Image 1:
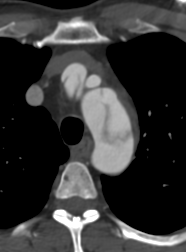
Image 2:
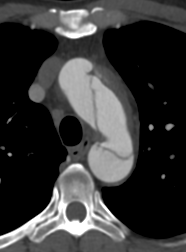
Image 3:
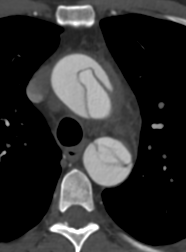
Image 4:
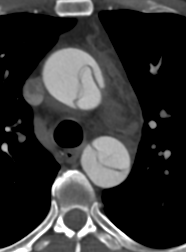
Axial CT angiography series of the aorta from top to bottom.
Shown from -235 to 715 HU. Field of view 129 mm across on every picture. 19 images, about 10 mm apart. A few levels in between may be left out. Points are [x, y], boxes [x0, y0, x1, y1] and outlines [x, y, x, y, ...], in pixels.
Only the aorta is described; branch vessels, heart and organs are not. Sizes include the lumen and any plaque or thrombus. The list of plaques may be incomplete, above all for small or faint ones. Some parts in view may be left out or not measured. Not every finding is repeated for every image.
Image 4. Ascending aorta outline [63, 49, 78, 49, 90, 56, 97, 64, 102, 76, 102, 87, 100, 90, 100, 101, 96, 106, 89, 109, 73, 107, 60, 101, 49, 92, 43, 78, 44, 67, 48, 59, 54, 53]: dissection, about 38 mm wide, cut at a slant. True lumen: [90, 95], on the left posterior side. False lumen: [61, 75], along the right anterior wall, near 420 HU. Descending thoracic aorta outline [100, 137, 111, 137, 119, 141, 124, 146, 129, 156, 129, 169, 125, 177, 117, 184, 108, 187, 96, 184, 87, 174, 81, 163, 84, 149]: dissected, with a true and a false lumen, measuring 35 by 33 mm. True lumen: [111, 153], on the left anterior side. False lumen: [104, 177], on the right posterior side, about 400 HU.
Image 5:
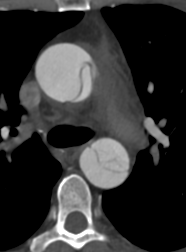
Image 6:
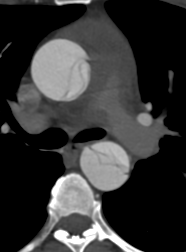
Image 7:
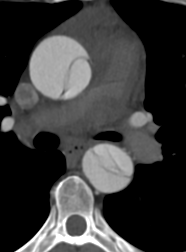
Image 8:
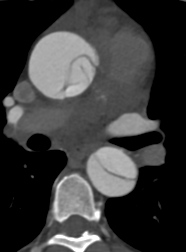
Image 7. Ascending aorta outline [54, 36, 65, 36, 79, 44, 86, 53, 86, 60, 90, 68, 90, 77, 87, 85, 76, 95, 69, 98, 51, 97, 43, 93, 32, 82, 30, 76, 30, 61, 33, 53, 44, 40]: dissected, with a true and a false lumen, measuring 44 by 42 mm. True lumen: [77, 77], along the left posterior wall. False lumen: [50, 63], along the right anterior wall, about 390 HU. Descending thoracic aorta outline [98, 144, 113, 145, 122, 150, 130, 159, 131, 173, 129, 180, 122, 188, 116, 191, 98, 191, 83, 170, 83, 158, 86, 152]: dissected, with a true and a false lumen, diameter about 34 mm. True lumen: [111, 157], along the left anterior wall. False lumen: [104, 180], on the right posterior side, near 390 HU.
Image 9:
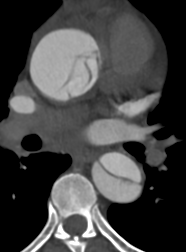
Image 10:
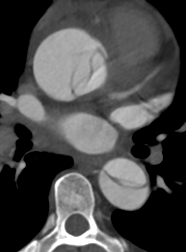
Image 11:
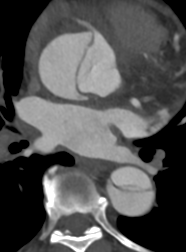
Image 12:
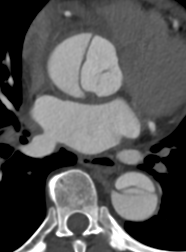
Image 10. Ascending aorta outline [66, 29, 84, 31, 91, 38, 101, 44, 105, 52, 103, 60, 105, 77, 103, 82, 92, 90, 78, 94, 71, 99, 59, 99, 47, 93, 37, 82, 34, 73, 34, 58, 38, 48, 50, 35]: dissection, with two lumens, measuring 52 by 48 mm. True lumen: [81, 75], on the left side. False lumen: [55, 62], on the right side, near 390 HU. Descending thoracic aorta outline [118, 158, 127, 159, 135, 163, 142, 170, 145, 177, 147, 195, 139, 206, 132, 209, 122, 208, 112, 203, 104, 194, 100, 184, 100, 176, 103, 167, 109, 161]: dissection, with two lumens, short axis about 31 mm (oblique cut). True lumen: [124, 169], on the anterior side. False lumen: [126, 197], on the posterior side, about 360 HU.
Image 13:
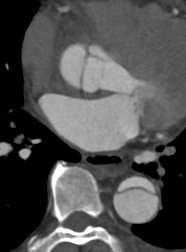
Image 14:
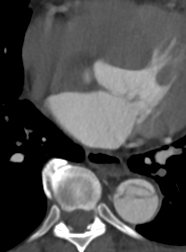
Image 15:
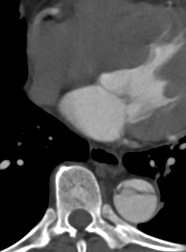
Image 14. Descending thoracic aorta outline [130, 179, 144, 180, 154, 189, 157, 204, 153, 213, 146, 220, 137, 222, 125, 220, 116, 210, 114, 195, 117, 192, 118, 187, 123, 182]: dissection, with two lumens, measuring 31 by 30 mm. True lumen: [138, 182], along the anterior wall. False lumen: [135, 209], about 340 HU.
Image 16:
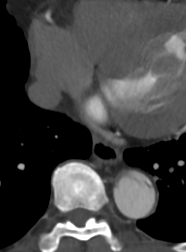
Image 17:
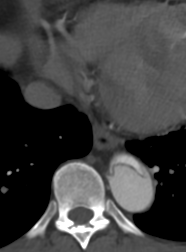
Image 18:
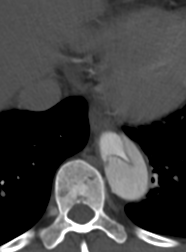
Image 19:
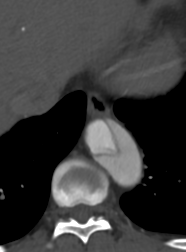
Image 18. Aorta outline [107, 132, 114, 133, 120, 137, 125, 137, 134, 145, 143, 160, 147, 172, 148, 187, 137, 198, 124, 198, 111, 189, 105, 172, 106, 163, 102, 157, 100, 148, 101, 136]: dissected, with a true and a false lumen, cut lengthwise, about 27 mm wide. True lumen: [111, 144]. False lumen: [128, 181], near 330 HU.
Summary:
Dissection of the ascending aorta, aortic arch and descending thoracic aorta, seen from images 1 to 19, widest on image 10 (short axis about 48 mm). The ascending aorta is involved: Stanford type A.